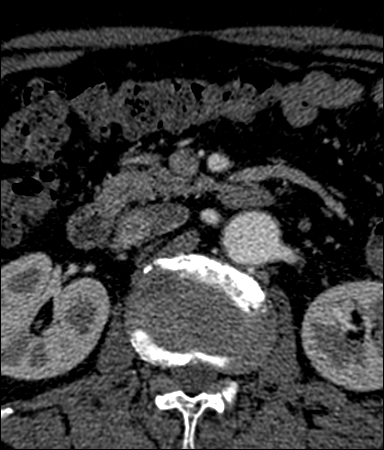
Axial CT angiogram image of the aorta.
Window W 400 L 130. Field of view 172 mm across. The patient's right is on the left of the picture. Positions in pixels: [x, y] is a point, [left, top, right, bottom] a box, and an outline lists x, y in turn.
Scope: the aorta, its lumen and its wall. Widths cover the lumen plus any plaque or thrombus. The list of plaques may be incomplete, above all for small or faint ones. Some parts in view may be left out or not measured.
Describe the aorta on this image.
Aorta: [224, 212, 285, 263]
- finding: single lumen, without aneurysm or stenosis
- size: 28 x 23 mm